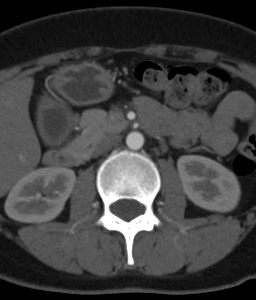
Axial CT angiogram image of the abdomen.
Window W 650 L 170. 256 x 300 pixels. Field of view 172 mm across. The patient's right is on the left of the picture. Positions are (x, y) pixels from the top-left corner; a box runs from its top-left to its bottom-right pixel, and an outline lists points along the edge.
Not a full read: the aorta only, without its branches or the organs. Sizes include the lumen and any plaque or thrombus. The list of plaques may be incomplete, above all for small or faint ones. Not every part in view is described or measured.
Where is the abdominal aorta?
(127, 133)-(142, 148).
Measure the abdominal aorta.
About 11 mm across.
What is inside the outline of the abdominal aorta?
Lumen: near 290 HU.
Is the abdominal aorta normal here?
Unremarkable.